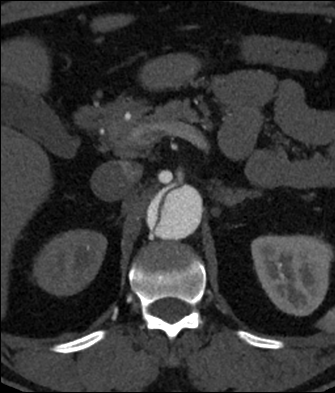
Transverse CT angiography image through the abdomen.
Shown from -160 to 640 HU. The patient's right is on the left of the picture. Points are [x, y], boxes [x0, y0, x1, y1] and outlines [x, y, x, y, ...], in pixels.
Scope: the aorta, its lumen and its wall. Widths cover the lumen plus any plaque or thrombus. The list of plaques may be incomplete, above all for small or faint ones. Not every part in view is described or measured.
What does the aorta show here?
Abdominal aorta [147, 179, 202, 240]: dissection. True lumen: outline [174, 182, 176, 185, 169, 188, 161, 197, 155, 215, 157, 216, 155, 225, 151, 230, 147, 223, 148, 206, 152, 198, 160, 190], along the right wall, near 390 HU. False lumen: outline [183, 185, 192, 187, 201, 198, 201, 217, 197, 227, 185, 237, 176, 240, 163, 239, 153, 233, 160, 220, 161, 206, 164, 204, 165, 197, 173, 189], near 380 HU.